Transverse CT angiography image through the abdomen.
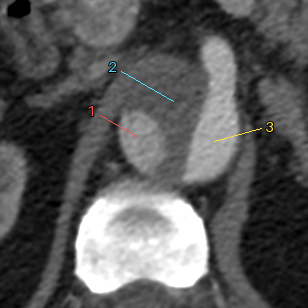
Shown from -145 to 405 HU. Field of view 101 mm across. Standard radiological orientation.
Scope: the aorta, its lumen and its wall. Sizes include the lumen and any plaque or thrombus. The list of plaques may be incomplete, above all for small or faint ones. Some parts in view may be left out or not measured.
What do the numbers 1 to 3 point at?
1. False lumen of the abdominal aorta.
2. Non-calcified wall material in the abdominal aorta.
3. True lumen of the abdominal aorta.
Dissection of the abdominal aorta.